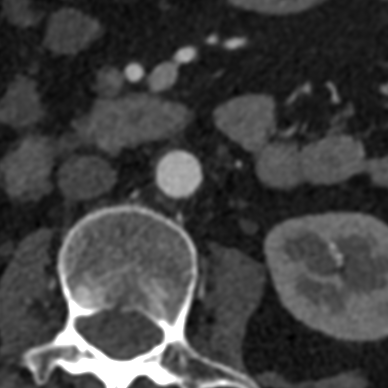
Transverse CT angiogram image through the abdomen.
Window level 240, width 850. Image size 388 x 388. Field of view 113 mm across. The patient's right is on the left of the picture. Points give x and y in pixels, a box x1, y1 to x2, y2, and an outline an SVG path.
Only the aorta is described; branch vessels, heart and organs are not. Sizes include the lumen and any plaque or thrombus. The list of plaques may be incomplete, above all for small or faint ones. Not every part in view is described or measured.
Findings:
Abdominal aorta x1=157 y1=152 x2=199 y2=195: no aneurysm, dissection or stenosis, 13 x 12 mm. Patent lumen: near 370 HU.
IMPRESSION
No aneurysm, dissection or stenosis here.